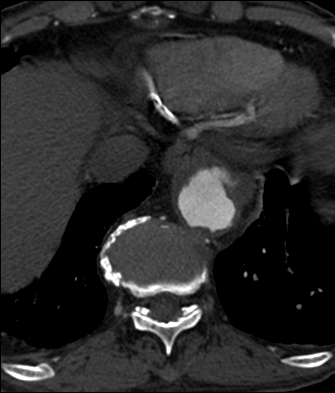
CT angiography of the aorta, axial slice.
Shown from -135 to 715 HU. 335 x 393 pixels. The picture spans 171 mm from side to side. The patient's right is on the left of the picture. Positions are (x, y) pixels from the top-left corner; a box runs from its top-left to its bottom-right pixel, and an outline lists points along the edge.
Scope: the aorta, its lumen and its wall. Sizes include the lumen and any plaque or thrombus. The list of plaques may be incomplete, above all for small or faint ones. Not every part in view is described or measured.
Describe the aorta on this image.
Aorta: (174, 162)-(244, 233)
- finding: aneurysmal
- size: 38 x 34 mm
- contrast-filled lumen: outline (215, 168) (222, 174) (218, 180) (235, 210) (232, 218) (226, 227) (215, 230) (199, 224) (192, 226) (179, 208) (179, 194) (189, 186) (191, 179) (199, 172) (203, 170) (209, 172)
- non-calcified wall material: (205, 230), on the posterior side; (219, 231), on the posterior side; outline (197, 162) (223, 164) (233, 174) (244, 195) (244, 201) (238, 208) (225, 194) (219, 180) (224, 178) (225, 174) (217, 167) (209, 171) (207, 169) (199, 171) (190, 178) (188, 186) (181, 190) (177, 200) (174, 199) (174, 186) (179, 175) (190, 164), on the anterior side